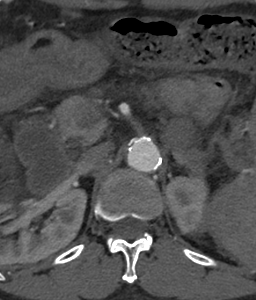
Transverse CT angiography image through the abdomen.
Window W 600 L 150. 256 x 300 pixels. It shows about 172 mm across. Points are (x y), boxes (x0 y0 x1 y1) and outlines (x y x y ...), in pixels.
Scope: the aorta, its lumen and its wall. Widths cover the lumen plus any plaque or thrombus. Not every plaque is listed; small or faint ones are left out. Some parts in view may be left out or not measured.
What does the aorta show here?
Abdominal aorta (127 137 161 171): not aneurysmal, dissected or narrowed, diameter about 24 mm. Lumen: (144 156). Wall calcification: (148 139), along the anterior wall; (160 161), on the left posterior side.